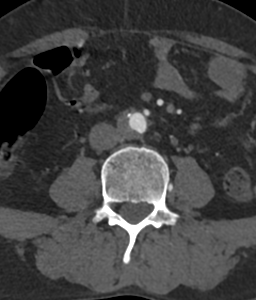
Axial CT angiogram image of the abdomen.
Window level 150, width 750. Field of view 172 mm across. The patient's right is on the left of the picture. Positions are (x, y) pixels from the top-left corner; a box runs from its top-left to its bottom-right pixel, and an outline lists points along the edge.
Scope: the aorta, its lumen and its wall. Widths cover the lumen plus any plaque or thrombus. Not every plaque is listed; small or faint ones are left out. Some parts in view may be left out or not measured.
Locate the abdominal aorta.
(118, 110)-(145, 137).
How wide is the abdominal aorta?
Measuring 19 by 19 mm.
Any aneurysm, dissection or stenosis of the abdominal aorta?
Dissected, with a true and a false lumen.
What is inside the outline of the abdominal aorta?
True lumen: outline (136, 113) (141, 114) (145, 121) (145, 128) (142, 132) (132, 128) (129, 124) (129, 117), on the left side. False lumen: (124, 126), on the right posterior side, about 60 HU.